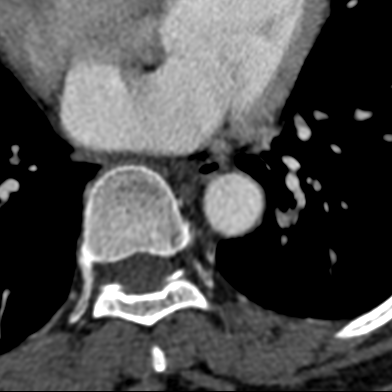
Axial CT angiography image of the chest.
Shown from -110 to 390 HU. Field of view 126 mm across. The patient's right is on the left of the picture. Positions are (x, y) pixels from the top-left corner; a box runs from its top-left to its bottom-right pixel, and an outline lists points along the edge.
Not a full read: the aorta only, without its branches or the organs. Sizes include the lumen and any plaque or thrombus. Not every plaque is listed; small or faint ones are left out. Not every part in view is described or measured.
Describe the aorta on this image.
Descending aorta outline (223, 174) (248, 177) (263, 196) (263, 206) (254, 223) (237, 234) (216, 230) (205, 215) (207, 187): not aneurysmal, dissected or narrowed, measuring 20 by 19 mm.